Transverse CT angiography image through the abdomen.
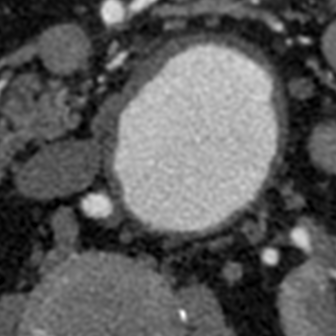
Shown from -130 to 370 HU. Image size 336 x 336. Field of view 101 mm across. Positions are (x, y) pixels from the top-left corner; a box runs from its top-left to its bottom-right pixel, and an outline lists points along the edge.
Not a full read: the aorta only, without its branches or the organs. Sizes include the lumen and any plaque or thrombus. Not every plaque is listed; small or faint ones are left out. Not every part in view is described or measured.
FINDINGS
Abdominal aorta (115, 45)-(275, 229): aneurysmal, short axis about 46 mm (oblique cut).
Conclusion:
Aneurysm of the abdominal aorta.